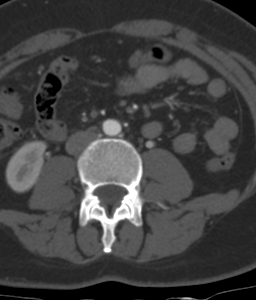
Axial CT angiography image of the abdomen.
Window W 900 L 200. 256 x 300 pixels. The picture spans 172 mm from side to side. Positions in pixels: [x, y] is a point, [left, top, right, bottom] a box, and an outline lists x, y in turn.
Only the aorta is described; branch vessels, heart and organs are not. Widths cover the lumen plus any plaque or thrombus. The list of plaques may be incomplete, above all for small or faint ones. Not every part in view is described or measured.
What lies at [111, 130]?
Contrast-filled lumen of the abdominal aorta.
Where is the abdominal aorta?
Outline [107, 121, 116, 122, 119, 125, 119, 130, 114, 134, 107, 133, 104, 129, 104, 124].
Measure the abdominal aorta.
11 x 9 mm.
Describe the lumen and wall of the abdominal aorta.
Contrast-filled lumen: about 390 HU.
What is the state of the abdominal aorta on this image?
Normal.